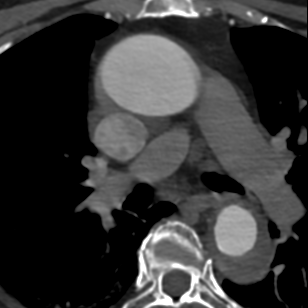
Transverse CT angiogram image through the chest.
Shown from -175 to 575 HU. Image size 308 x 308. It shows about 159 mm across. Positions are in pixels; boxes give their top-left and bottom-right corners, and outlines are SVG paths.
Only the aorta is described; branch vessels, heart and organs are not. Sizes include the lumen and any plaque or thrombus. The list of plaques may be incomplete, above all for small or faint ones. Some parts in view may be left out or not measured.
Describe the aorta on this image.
Ascending aorta x1=101 y1=36 x2=196 y2=114: wider than usual, about 41 mm wide, cut at a slant. Lumen: near 270 HU.
Descending thoracic aorta x1=208 y1=198 x2=271 y2=280: non-enhancing wall thickening beside a narrowed lumen, short axis about 31 mm (oblique cut). Lumen: outline M232 205L246 210L255 222V240L251 248L241 254L222 252L218 248L214 232L218 215L223 209Z, on the right anterior side, 40% of the cross-section. Wall thickening: (x=245, y=266), around most of the circumference, near 50 HU.